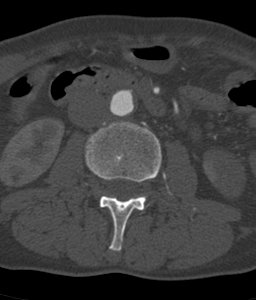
CT angiography of the abdomen, axial slice.
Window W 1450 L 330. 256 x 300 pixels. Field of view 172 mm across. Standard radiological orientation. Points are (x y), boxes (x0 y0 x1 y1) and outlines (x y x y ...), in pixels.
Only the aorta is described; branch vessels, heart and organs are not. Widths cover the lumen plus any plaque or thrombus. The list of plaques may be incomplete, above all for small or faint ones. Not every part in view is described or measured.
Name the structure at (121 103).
Lumen of the abdominal aorta.
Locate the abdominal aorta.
Outline (119 91 129 91 131 93 132 109 123 115 116 114 111 110 112 98).
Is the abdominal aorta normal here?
Single lumen, without aneurysm or stenosis.
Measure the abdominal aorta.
Measuring 18 by 15 mm.
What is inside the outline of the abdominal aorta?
Lumen: near 550 HU.